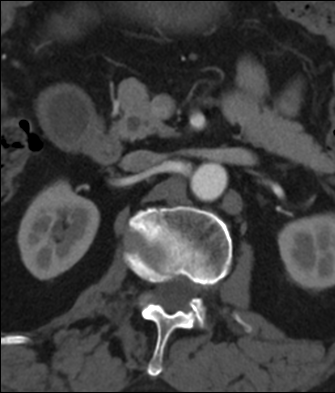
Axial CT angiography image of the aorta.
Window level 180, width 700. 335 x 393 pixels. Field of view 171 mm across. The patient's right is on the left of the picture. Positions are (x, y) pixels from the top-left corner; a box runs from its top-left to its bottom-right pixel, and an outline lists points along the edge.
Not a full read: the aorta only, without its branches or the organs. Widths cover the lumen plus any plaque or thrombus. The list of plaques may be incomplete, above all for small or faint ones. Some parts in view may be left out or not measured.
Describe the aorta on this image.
[{"segment": "aorta", "location": "(191, 164)-(226, 199)", "finding": "no aneurysm, dissection or stenosis", "size": "20 x 17 mm"}]